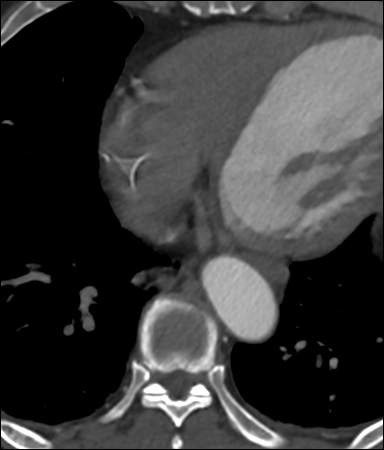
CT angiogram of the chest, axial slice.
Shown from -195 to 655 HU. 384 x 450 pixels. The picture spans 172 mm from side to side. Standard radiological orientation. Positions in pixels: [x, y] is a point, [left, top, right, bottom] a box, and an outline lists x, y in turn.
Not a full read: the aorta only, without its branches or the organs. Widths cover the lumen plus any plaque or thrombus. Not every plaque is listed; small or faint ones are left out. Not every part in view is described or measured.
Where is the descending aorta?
Outline [219, 257, 242, 261, 266, 282, 272, 294, 275, 315, 272, 326, 260, 338, 238, 336, 221, 319, 210, 300, 203, 283, 203, 271, 211, 260].
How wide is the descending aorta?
Short axis about 26 mm (oblique cut).
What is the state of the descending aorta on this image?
Not aneurysmal, dissected or narrowed.
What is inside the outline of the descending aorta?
Lumen: near 380 HU.